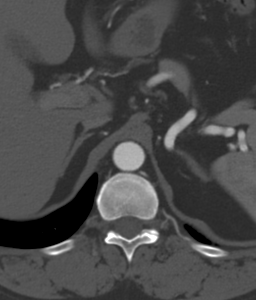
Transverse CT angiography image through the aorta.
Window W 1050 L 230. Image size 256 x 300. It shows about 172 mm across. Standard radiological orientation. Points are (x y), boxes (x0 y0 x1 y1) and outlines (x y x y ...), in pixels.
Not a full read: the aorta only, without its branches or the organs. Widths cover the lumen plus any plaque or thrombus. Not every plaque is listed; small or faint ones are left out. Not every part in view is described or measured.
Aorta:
Aorta (114 142 143 169): single lumen, without aneurysm or stenosis, 20 x 19 mm.
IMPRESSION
No aneurysm, dissection or stenosis here.